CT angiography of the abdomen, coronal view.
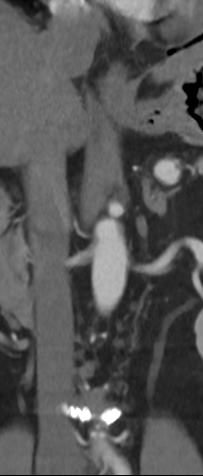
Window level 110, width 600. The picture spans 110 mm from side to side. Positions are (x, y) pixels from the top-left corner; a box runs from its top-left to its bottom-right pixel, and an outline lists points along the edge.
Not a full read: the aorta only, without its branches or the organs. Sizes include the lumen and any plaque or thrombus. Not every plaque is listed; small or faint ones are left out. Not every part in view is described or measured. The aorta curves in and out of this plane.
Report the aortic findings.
Abdominal aorta outline (104, 219) (112, 219) (119, 227) (126, 256) (124, 284) (118, 298) (110, 308) (100, 308) (92, 280) (95, 247) (99, 240) (96, 229) (97, 224): not aneurysmal, dissected or narrowed, cut off-center by this plane.